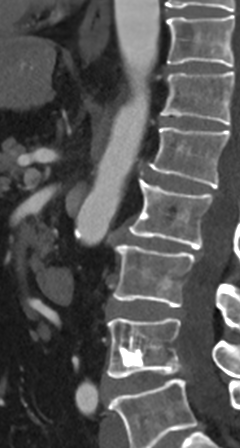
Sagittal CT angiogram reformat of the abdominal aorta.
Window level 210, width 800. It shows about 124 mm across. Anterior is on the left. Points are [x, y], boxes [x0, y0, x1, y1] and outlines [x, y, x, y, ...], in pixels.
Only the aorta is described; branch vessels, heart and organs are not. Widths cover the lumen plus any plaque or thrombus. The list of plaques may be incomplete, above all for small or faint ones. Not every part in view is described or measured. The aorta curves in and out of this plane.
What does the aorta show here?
Aorta from the descending thoracic part to the diaphragm outline [115, 0, 157, 0, 159, 14, 157, 16, 155, 52, 142, 78, 133, 76, 135, 69, 129, 66, 124, 55, 118, 32]: single lumen, without aneurysm or stenosis, greatest width here about 21 mm.
Aorta from the diaphragm to the abdominal part outline [129, 83, 141, 83, 138, 90, 144, 92, 146, 102, 144, 123, 133, 157, 137, 162, 131, 163, 120, 182, 118, 201, 105, 232, 95, 242, 88, 242, 76, 235, 78, 216, 96, 185, 99, 166, 111, 142, 116, 118, 122, 108, 128, 106, 120, 104]: no aneurysm, dissection or stenosis, cut off-center by this plane. Non-calcified plaque or thrombus: [130, 94]. Calcified plaque: [78, 234].